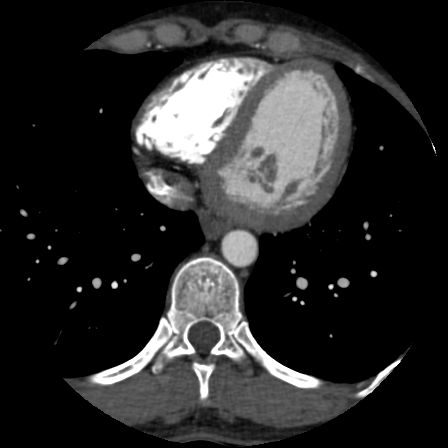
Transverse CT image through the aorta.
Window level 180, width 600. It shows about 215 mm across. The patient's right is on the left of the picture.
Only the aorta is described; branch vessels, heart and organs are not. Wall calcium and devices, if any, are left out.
Conclusion:
Arterial phase. The aortic blood measures about 310 HU. Normal aorta.